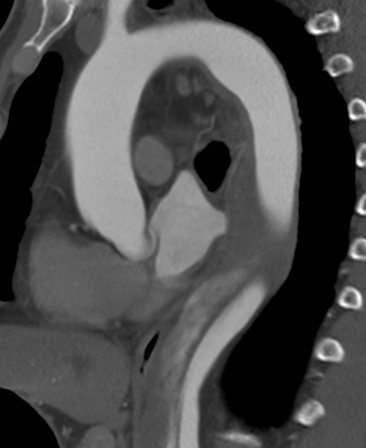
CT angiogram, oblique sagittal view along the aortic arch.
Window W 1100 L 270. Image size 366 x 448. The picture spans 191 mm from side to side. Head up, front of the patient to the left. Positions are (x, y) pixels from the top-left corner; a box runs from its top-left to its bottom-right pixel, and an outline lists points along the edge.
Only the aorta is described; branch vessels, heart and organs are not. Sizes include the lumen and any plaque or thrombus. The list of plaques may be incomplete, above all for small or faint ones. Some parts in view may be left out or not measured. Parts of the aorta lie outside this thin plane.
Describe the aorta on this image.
Aorta from the ascending part to the descending thoracic part (67, 11)-(297, 281): single lumen, without aneurysm or stenosis, greatest width here about 34 mm. Non-calcified plaque or thrombus: outline (214, 78) (217, 78) (235, 96) (231, 97) (228, 92) (215, 85); outline (250, 146) (255, 156) (260, 203) (274, 224) (280, 227) (287, 223) (291, 225) (294, 240) (288, 259) (290, 263) (279, 281) (233, 250) (238, 216) (234, 194) (238, 190) (239, 170) (249, 161) (246, 157).
Aorta from the descending thoracic part to the diaphragm outline (233, 251) (278, 282) (264, 294) (204, 375) (197, 391) (197, 447) (146, 446) (146, 440) (153, 440) (155, 434) (143, 421) (151, 415) (157, 393) (151, 386) (161, 362) (159, 355) (173, 343) (170, 337) (176, 333) (173, 330) (189, 297) (217, 274): dissection, greatest width here about 30 mm. True lumen: outline (254, 284) (259, 284) (263, 289) (260, 303) (245, 324) (235, 332) (217, 354) (197, 391) (197, 447) (179, 447) (182, 406) (180, 395) (191, 360) (206, 333) (225, 309) (245, 289). False lumen: outline (171, 431) (174, 432) (174, 447) (167, 447); outline (231, 270) (241, 270) (243, 280) (230, 286) (203, 311) (205, 317) (196, 330) (196, 336) (184, 349) (181, 367) (175, 367) (173, 359) (176, 351) (171, 347) (170, 337) (176, 333) (174, 330) (186, 302) (201, 284). Non-calcified plaque or thrombus: (167, 404), near 110 HU.
Stanford type B dissection, since the ascending aorta is not involved.